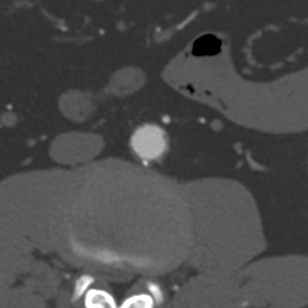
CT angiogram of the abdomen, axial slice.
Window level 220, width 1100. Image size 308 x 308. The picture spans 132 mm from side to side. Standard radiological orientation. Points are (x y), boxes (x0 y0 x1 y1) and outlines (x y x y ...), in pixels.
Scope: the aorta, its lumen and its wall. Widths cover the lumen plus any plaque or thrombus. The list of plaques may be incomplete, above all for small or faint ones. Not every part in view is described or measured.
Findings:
Abdominal aorta outline (141 122 154 122 162 129 165 153 156 162 142 163 131 153 133 130): not aneurysmal, dissected or narrowed, measuring 19 by 15 mm. Patent lumen: outline (144 125 152 125 153 128 162 130 160 136 165 149 155 159 139 155 131 145 131 137).
Conclusion:
No aneurysm, dissection or stenosis here.